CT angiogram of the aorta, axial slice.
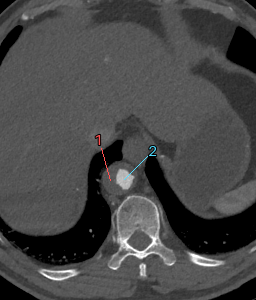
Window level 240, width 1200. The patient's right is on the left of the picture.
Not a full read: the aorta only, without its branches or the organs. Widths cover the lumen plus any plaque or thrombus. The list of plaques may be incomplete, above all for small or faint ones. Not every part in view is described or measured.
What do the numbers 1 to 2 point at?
1. False lumen of the aorta.
2. True lumen of the aorta.
Dissection of the aorta.